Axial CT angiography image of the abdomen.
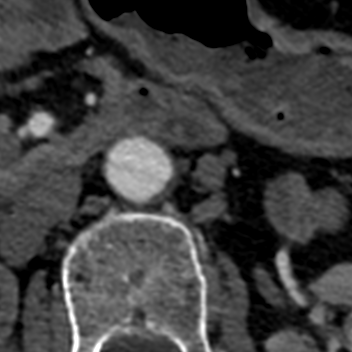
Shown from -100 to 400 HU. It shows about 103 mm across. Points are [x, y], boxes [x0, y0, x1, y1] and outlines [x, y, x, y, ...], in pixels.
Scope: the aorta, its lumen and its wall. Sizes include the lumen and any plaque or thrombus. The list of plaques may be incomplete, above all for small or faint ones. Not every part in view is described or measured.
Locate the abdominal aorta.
Outline [133, 136, 163, 143, 177, 162, 173, 190, 154, 204, 126, 200, 107, 178, 107, 153, 119, 141].
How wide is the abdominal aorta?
Measuring 22 by 20 mm.
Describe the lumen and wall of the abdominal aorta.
Lumen: near 240 HU. Non-calcified wall material: outline [173, 174, 177, 175, 173, 190, 163, 200, 148, 204, 147, 200, 158, 194], along the left posterior wall.
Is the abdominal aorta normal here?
Not aneurysmal, dissected or narrowed.